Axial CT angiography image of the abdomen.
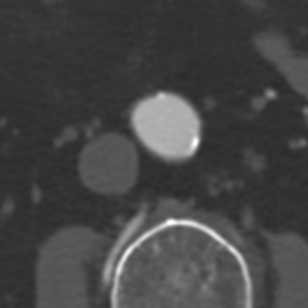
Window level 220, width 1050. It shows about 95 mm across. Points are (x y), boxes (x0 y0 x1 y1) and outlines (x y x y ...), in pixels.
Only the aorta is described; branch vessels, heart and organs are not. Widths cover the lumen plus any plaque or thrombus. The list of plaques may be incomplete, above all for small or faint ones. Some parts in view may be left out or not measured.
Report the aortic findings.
Abdominal aorta: (132 93 199 161)
- finding: no aneurysm, dissection or stenosis
- size: about 18 mm wide, cut at a slant
- wall calcification: (161 96), along the anterior wall; (195 142), along the left posterior wall